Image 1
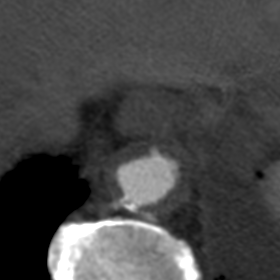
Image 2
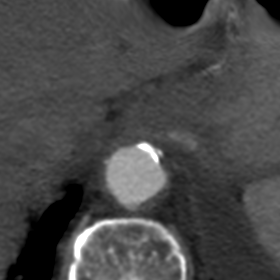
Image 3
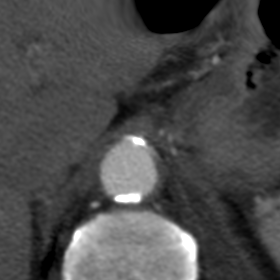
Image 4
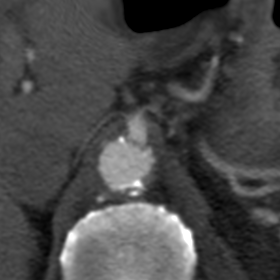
Axial CT angiogram series of the aorta from top to bottom.
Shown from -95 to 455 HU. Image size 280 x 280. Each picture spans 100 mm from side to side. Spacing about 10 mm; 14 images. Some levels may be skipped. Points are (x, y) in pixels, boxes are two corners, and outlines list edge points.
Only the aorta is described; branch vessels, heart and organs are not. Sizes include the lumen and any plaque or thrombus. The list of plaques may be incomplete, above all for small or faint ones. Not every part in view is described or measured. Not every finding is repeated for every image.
Image 4. Aorta (93, 122)-(158, 198): non-enhancing wall thickening beside the lumen, diameter about 25 mm. Lumen: (120, 160), 45% of the cross-section. Wall thickening: (99, 176), along the right posterior wall; (148, 180), on the left posterior side. Calcified plaque: (137, 183), along the posterior wall.
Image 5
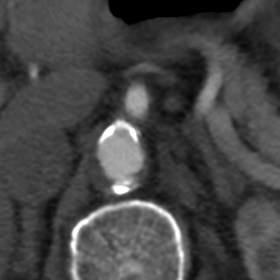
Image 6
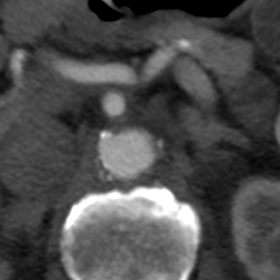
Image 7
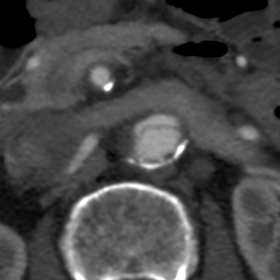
Image 6. Abdominal aorta (95, 118)-(162, 183): non-enhancing wall thickening beside the lumen, about 24 mm across. Lumen: (128, 153), 50% of the cross-section. Wall thickening: (123, 126), on the anterior side.
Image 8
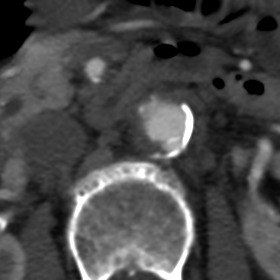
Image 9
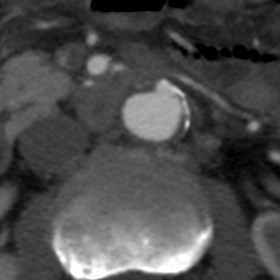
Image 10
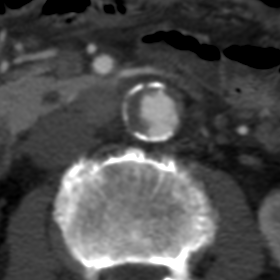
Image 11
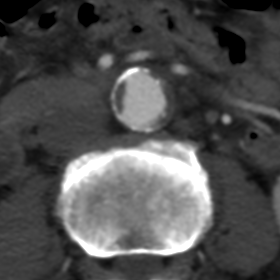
Image 9. Abdominal aorta (121, 75)-(188, 147): non-enhancing wall thickening beside the lumen, diameter about 24 mm. Lumen: (153, 115), 65% of the cross-section. Wall thickening: (148, 88), on the right anterior side; (150, 143), on the posterior side.
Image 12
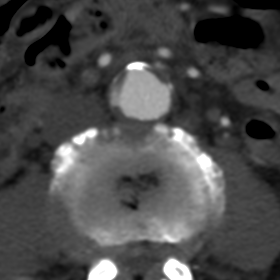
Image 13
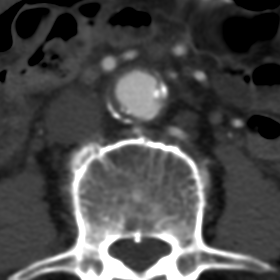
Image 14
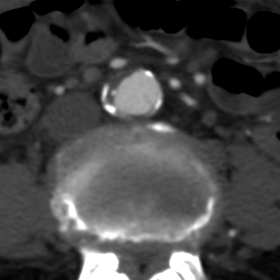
Image 12. Abdominal aorta (110, 60)-(171, 123): non-enhancing thickening of the wall, about 22 mm across. Lumen: (135, 92), 60% of the cross-section. Wall thickening: (118, 81), on the right anterior side; (158, 74), on the left anterior side. Calcified plaque: (136, 65), along the anterior wall.
Impression:
Non-enhancing wall thickening of the aorta, seen from images 1 to 14. Aortic wall calcification.